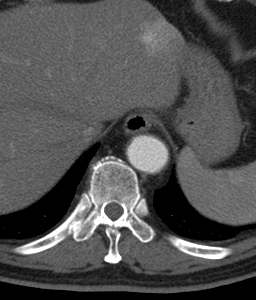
Axial CT angiogram image of the aorta.
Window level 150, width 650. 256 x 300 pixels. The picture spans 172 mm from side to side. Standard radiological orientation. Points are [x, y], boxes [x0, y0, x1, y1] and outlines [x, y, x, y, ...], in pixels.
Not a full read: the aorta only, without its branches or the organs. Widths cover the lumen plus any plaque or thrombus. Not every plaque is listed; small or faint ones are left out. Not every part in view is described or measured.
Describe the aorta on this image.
Aorta outline [141, 133, 158, 135, 168, 143, 171, 150, 171, 158, 164, 169, 157, 172, 144, 173, 137, 170, 130, 162, 127, 155, 128, 144, 134, 136]: mild dilatation, about 29 mm across. Lumen: [148, 160]. Non-calcified wall material: outline [141, 133, 158, 135, 168, 143, 171, 150, 171, 158, 164, 169, 159, 169, 167, 160, 168, 154, 165, 146, 153, 137, 137, 135], on the left anterior side, about 50 HU.